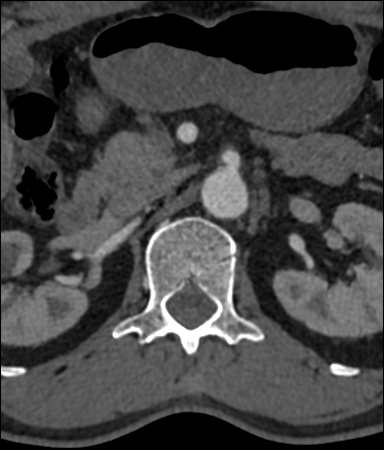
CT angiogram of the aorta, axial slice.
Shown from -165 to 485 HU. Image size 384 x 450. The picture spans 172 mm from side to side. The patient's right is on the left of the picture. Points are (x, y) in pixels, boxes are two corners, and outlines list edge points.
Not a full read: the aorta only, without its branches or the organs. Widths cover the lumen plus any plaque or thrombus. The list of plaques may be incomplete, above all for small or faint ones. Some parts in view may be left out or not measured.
Findings:
Aorta (203, 170)-(246, 216): no aneurysm, dissection or stenosis, measuring 22 by 20 mm.
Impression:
No aneurysm, dissection or stenosis here.